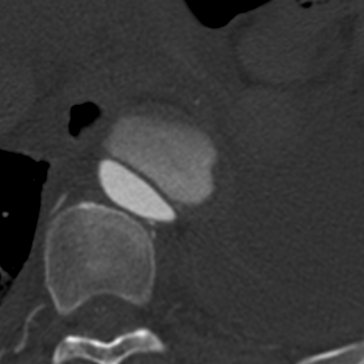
Axial CT angiography image of the aorta.
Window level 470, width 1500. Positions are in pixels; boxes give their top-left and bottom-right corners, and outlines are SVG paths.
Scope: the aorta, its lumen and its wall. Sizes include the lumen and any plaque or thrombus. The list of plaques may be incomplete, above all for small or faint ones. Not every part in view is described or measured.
Findings:
Aorta x1=98 y1=106 x2=220 y2=225: dissection. True lumen: outline M104 158L124 165L149 183L160 194L159 198L176 211L175 218L155 222L113 203L98 181V164Z, along the right posterior wall. False lumen: outline M133 117L176 124L192 133L198 132L209 141L215 157L209 167L212 187L206 198L199 203L173 200L152 178L110 154L114 127L122 126L124 120Z, near 310 HU. Non-calcified wall material: (x=163, y=114), along the anterior wall; (x=194, y=212), along the left posterior wall.
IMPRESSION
Dissection of the aorta.